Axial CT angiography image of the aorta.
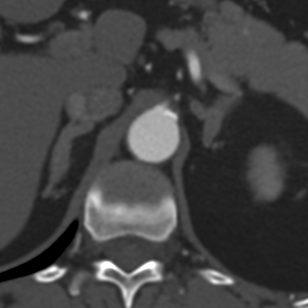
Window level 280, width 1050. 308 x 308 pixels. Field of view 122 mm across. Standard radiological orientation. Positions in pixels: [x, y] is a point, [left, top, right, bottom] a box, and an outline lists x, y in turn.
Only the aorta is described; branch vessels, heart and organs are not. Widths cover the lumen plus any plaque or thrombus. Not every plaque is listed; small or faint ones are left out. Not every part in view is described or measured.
Findings:
Aorta outline [163, 108, 169, 108, 177, 116, 177, 149, 161, 162, 146, 162, 128, 147, 128, 128, 146, 110, 159, 112]: single lumen, without aneurysm or stenosis, about 21 mm across. Wall calcification: [170, 114], on the left anterior side.
Conclusion:
No aneurysm, dissection or stenosis here. Atherosclerosis, with aortic wall calcification.